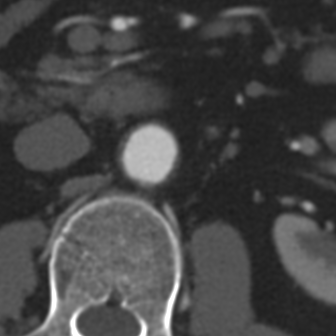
CT angiogram of the abdomen, axial slice.
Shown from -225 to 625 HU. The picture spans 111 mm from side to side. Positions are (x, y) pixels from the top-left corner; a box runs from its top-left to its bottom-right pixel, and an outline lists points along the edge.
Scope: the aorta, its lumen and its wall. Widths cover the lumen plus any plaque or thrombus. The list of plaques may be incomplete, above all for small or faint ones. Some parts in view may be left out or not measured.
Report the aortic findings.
Abdominal aorta: (115, 120)-(183, 186)
- finding: not aneurysmal, dissected or narrowed
- size: diameter about 23 mm
- patent lumen: outline (150, 124) (166, 130) (175, 143) (173, 164) (157, 182) (129, 176) (123, 164) (123, 159) (129, 158) (124, 153) (129, 137), about 390 HU
- non-calcified wall material: (121, 143), on the right side; (178, 165), on the left posterior side